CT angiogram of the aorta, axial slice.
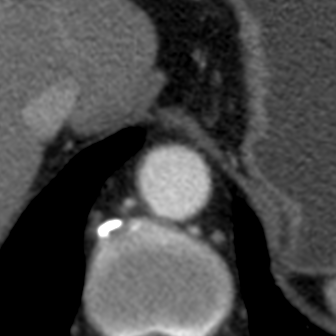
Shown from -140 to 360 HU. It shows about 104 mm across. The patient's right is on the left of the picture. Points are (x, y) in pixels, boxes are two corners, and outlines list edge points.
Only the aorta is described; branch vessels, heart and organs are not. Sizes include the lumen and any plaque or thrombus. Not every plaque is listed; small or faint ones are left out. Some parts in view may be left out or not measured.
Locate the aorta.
(141, 150)-(207, 218).
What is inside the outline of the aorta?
Lumen: near 230 HU.
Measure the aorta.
Diameter about 21 mm.
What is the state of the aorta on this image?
Single lumen, without aneurysm or stenosis.